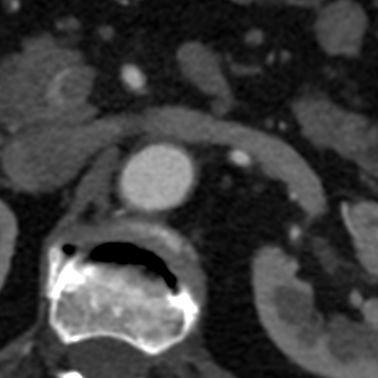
CT angiogram of the abdomen, axial slice.
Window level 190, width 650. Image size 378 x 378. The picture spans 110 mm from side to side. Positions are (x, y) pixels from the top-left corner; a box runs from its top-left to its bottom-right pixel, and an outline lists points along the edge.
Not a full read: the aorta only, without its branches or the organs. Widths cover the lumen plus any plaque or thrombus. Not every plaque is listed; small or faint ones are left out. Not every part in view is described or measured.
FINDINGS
Abdominal aorta (123, 146)-(189, 207): no aneurysm, dissection or stenosis, measuring 20 by 18 mm.
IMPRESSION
No aneurysm, dissection or stenosis here.